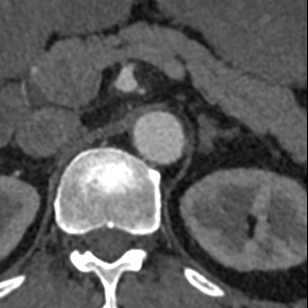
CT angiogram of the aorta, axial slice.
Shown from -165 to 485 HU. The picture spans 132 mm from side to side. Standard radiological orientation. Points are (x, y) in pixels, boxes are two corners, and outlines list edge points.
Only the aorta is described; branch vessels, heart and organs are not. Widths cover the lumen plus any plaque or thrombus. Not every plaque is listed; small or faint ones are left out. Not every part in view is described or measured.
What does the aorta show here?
Aorta (135, 113)-(182, 162): not aneurysmal, dissected or narrowed, diameter about 21 mm. Patent lumen: near 240 HU.